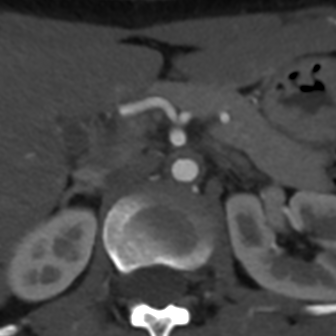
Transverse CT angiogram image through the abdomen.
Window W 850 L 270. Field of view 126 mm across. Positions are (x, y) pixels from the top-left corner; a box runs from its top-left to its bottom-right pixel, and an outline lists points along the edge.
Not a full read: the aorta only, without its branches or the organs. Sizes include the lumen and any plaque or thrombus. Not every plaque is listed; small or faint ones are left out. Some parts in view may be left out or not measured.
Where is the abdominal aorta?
Outline (177, 160) (190, 160) (196, 166) (196, 174) (190, 180) (181, 180) (173, 174) (173, 164).
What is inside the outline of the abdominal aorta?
Contrast-filled lumen: about 370 HU.
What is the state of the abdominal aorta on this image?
Single lumen, without aneurysm or stenosis.
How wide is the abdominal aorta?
9 x 8 mm.